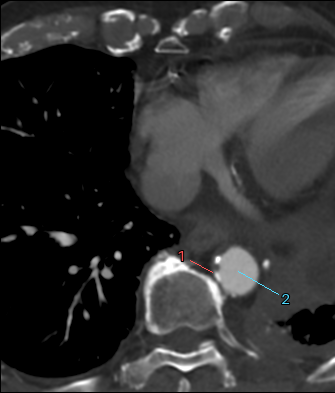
Axial CT angiography image of the chest.
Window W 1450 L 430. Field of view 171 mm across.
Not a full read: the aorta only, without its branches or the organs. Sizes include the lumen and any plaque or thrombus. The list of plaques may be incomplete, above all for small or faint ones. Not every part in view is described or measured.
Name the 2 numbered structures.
1. Wall calcification in the descending thoracic aorta.
2. Lumen of the descending thoracic aorta.
No aneurysm, dissection or stenosis here. Atherosclerosis, with calcified plaque and non-calcified plaque or thrombus.